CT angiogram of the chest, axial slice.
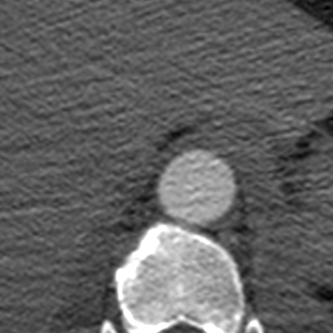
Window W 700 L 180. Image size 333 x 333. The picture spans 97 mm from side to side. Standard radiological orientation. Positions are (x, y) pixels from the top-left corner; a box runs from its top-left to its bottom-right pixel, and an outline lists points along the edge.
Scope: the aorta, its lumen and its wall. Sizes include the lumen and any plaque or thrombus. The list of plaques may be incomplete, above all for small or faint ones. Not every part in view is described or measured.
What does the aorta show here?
Descending aorta outline (190, 150) (212, 153) (232, 171) (232, 197) (220, 216) (206, 223) (179, 225) (160, 202) (160, 180) (169, 164): single lumen, without aneurysm or stenosis, about 22 mm across.